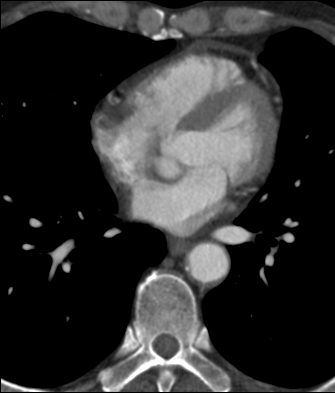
Transverse CT angiogram image through the chest.
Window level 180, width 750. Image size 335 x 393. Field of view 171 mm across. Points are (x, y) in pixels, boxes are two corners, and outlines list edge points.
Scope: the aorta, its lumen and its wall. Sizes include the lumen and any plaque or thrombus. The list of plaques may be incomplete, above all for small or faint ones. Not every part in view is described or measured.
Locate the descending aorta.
(185, 244)-(227, 286).
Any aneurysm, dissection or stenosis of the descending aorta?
Single lumen, without aneurysm or stenosis.
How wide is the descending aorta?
Measuring 23 by 22 mm.
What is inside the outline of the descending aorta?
Contrast-filled lumen: near 350 HU.